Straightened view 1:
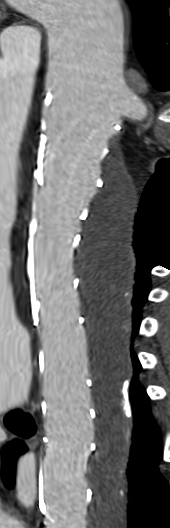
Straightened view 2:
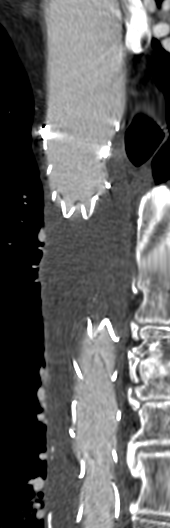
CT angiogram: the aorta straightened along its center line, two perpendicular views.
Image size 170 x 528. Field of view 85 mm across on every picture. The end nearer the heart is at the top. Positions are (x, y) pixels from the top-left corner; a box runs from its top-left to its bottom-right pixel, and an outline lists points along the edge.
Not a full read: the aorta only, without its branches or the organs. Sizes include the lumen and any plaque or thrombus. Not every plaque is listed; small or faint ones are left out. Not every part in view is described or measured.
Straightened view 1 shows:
Ascending aorta (28, 0)-(126, 134): borderline in width, below aneurysm size; no dissection or stenosis, greatest width here about 39 mm.
Aorta from the arch to the descending thoracic part (31, 100)-(138, 527): dissected segment, greatest width here about 50 mm. True lumen: (71, 164). Non-calcified plaque or thrombus: (104, 257). Bright stent struts ring the lumen.
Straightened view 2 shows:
Ascending aorta (44, 0)-(128, 128): slightly wide (borderline), with no dissection or stenosis, greatest width here about 39 mm.
Aorta from the arch to the descending thoracic part (39, 121)-(132, 527): dissected segment, greatest width here about 43 mm. True lumen: (75, 166); (96, 423). Non-calcified plaque or thrombus: (87, 259); (120, 473). Bright stent struts ring the lumen.
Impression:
Borderline calibre of the ascending aorta. Dissection of the aortic arch and descending thoracic aorta.